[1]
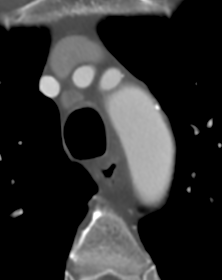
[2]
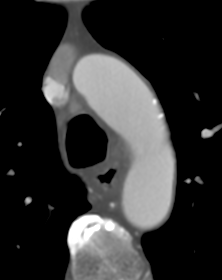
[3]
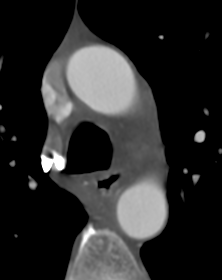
Consecutive axial CT angiogram images running from head to feet.
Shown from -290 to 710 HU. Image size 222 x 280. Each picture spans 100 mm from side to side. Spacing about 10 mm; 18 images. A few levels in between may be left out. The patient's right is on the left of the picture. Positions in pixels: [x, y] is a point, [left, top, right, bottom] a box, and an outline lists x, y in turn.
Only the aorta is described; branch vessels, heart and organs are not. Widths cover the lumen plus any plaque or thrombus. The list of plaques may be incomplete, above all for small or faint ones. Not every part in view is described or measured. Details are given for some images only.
Image 3. Ascending aorta outline [86, 47, 106, 47, 118, 53, 127, 62, 133, 74, 134, 95, 131, 104, 125, 110, 117, 113, 95, 110, 84, 102, 69, 84, 69, 60, 78, 50]: no aneurysm, dissection or stenosis, short axis about 27 mm (oblique cut). Descending thoracic aorta outline [142, 182, 151, 182, 158, 187, 164, 198, 164, 218, 161, 226, 153, 234, 134, 237, 122, 228, 117, 215, 117, 205, 126, 190]: no aneurysm, dissection or stenosis, about 22 mm wide, cut at a slant.
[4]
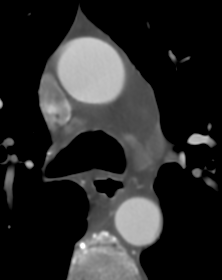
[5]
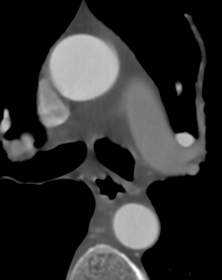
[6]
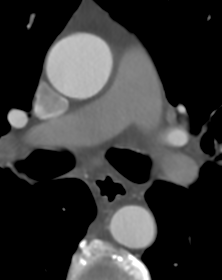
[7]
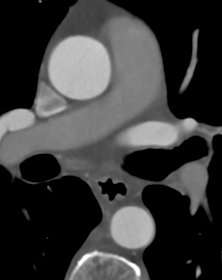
Image 4. Ascending aorta outline [81, 36, 89, 36, 109, 44, 121, 59, 124, 70, 121, 89, 109, 101, 78, 100, 68, 92, 59, 77, 59, 52, 68, 41]: no aneurysm, dissection or stenosis, 32 x 28 mm. Descending thoracic aorta outline [129, 199, 146, 199, 158, 210, 156, 234, 148, 243, 131, 243, 117, 229, 116, 212]: single lumen, without aneurysm or stenosis, diameter about 20 mm.
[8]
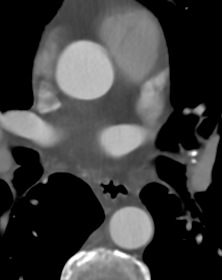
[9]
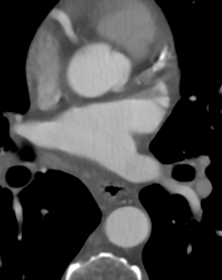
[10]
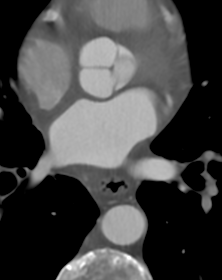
Image 8. Proximal ascending aorta outline [77, 41, 96, 42, 112, 58, 112, 81, 98, 97, 73, 97, 61, 88, 56, 77, 58, 57, 69, 45]: not aneurysmal, dissected or narrowed, about 26 mm across. Descending thoracic aorta outline [125, 208, 140, 209, 149, 220, 150, 234, 143, 244, 134, 247, 122, 246, 111, 235, 113, 215]: not aneurysmal, dissected or narrowed, diameter about 18 mm.
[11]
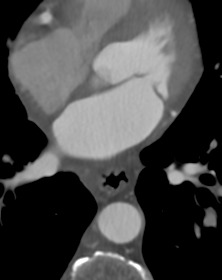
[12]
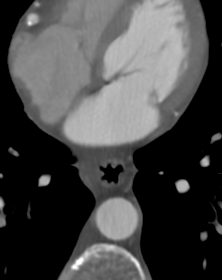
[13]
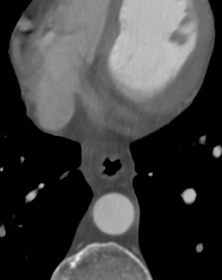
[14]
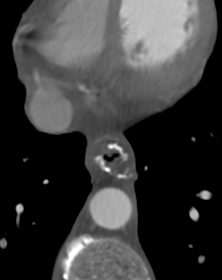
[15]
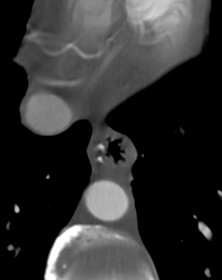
Image 13. Descending thoracic aorta outline [109, 194, 125, 197, 133, 210, 131, 222, 121, 232, 104, 231, 95, 220, 96, 204]: single lumen, without aneurysm or stenosis, diameter about 18 mm.
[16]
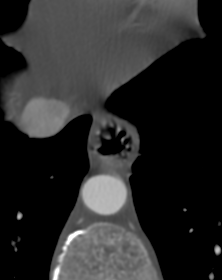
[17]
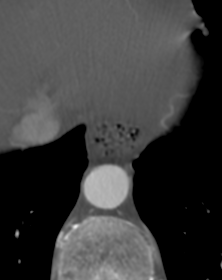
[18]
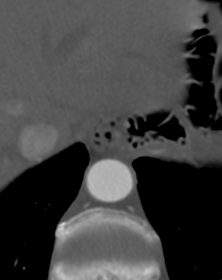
Image 18. Aorta outline [103, 160, 113, 160, 124, 165, 130, 174, 130, 190, 118, 199, 98, 198, 87, 185, 90, 170]: no aneurysm, dissection or stenosis, 20 x 18 mm.
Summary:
No aneurysm, dissection or stenosis on these images. Atherosclerosis, with aortic wall calcification.